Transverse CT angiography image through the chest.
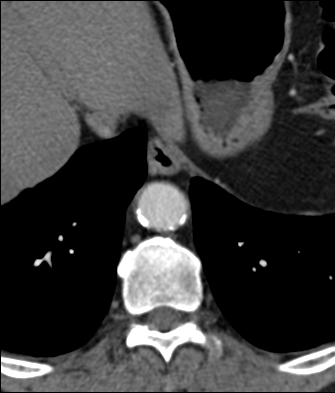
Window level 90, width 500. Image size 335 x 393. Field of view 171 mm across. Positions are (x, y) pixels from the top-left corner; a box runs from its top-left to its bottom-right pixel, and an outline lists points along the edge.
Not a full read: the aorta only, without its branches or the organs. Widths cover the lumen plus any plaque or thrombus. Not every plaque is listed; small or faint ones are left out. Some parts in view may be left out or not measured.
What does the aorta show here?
Descending thoracic aorta (136, 183)-(185, 230): no aneurysm, dissection or stenosis, measuring 26 by 24 mm. Wall calcification: (144, 222), on the right posterior side; (182, 220), on the left posterior side.